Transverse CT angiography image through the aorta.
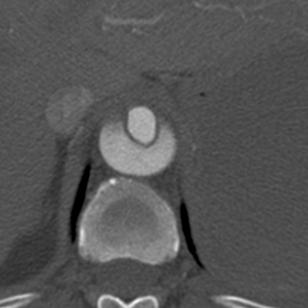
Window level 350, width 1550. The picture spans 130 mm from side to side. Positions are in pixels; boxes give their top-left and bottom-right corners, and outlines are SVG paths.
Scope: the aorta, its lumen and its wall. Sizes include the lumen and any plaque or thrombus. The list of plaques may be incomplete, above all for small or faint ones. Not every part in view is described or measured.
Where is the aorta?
Outline M131 108H148L156 116L162 117L175 137V152L170 162L151 175L120 173L104 160L100 151L101 129L108 122L124 119Z.
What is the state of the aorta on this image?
Dissection, with two lumens.
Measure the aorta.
Measuring 32 by 28 mm.
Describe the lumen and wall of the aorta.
True lumen: outline M131 108H139L140 111L148 108L157 120L151 122L152 127L156 126V134L145 145L128 132L127 119Z, on the anterior side. False lumen: (x=112, y=138), near 520 HU.